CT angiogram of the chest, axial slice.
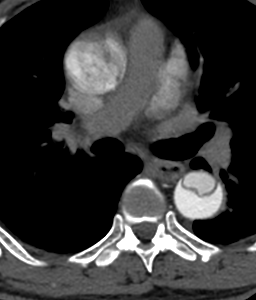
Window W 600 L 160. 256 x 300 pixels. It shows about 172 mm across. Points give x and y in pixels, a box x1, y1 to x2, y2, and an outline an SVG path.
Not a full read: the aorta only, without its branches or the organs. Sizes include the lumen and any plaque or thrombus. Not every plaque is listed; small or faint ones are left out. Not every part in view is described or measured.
Aorta:
Ascending aorta x1=65 y1=27 x2=125 y2=97: dissection, with two lumens, measuring 47 by 40 mm. True lumen: (x=118, y=53), on the left side, about 210 HU. False lumen: outline M78 41L100 43L102 47L104 45L109 50L106 51L105 48L103 49V57L108 63L112 56L119 73V75L116 76L118 82L113 89L93 95L72 83L73 81L67 73L65 58L71 46Z, along the right posterior wall, near 250 HU. Non-calcified wall material: outline M93 27H103L113 31L121 39L124 48L123 49L122 46L110 36H107L99 43L96 41H75L83 31Z, along the anterior wall; outline M105 51L109 52L110 58L108 62L104 57Z, on the left anterior side.
Descending thoracic aorta x1=174 y1=172 x2=225 y2=219: dissection, about 34 mm across. True lumen: (x=202, y=183), on the anterior side. False lumen: (x=194, y=205), on the posterior side, near 380 HU.
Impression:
Dissection of the ascending aorta and descending thoracic aorta. Stanford type A dissection, since it involves the ascending aorta.